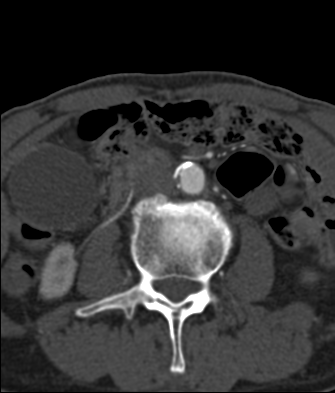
Axial CT angiography image of the abdomen.
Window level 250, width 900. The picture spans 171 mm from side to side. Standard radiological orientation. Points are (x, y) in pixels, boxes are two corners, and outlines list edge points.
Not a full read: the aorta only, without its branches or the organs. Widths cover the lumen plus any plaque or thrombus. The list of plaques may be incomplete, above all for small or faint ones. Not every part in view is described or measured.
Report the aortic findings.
[{"segment": "abdominal aorta", "location": "(172, 160)-(203, 193)", "finding": "single lumen, without aneurysm or stenosis", "size": "measuring 18 by 16 mm", "lumen": "(194, 180), on the left posterior side, about 370 HU", "wall calcification": "(187, 164), along the right anterior wall"}]